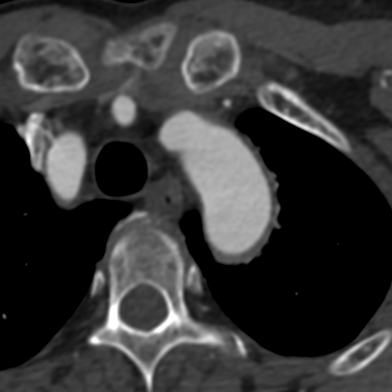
Transverse CT angiography image through the upper chest.
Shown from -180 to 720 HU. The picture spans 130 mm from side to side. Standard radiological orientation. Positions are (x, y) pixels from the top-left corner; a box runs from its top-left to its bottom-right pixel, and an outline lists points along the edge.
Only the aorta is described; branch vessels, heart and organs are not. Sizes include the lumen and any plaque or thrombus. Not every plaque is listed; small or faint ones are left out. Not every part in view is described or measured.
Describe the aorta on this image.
Aortic arch: (173, 113)-(270, 255)
- finding: no aneurysm, dissection or stenosis
- size: cut lengthwise, about 22 mm wide